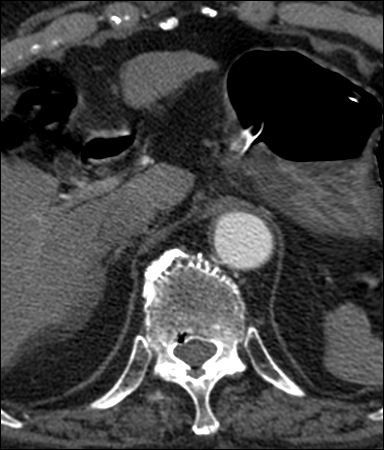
Transverse CT angiography image through the aorta.
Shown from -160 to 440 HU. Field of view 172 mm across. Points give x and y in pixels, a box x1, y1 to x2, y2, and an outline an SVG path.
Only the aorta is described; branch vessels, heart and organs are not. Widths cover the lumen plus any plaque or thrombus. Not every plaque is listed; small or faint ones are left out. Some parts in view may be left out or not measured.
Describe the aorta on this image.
Aorta x1=209 y1=209 x2=272 y2=272: mildly dilated, about 29 mm across. Lumen: outline M227 213H246L255 216L267 228L270 235V252L257 266H230L222 261L216 251V225Z. Non-calcified plaque or thrombus: outline M212 226H215L213 244L221 263H218L210 252L209 234Z, along the right wall, about 60 HU.